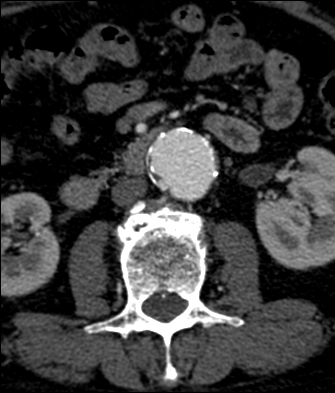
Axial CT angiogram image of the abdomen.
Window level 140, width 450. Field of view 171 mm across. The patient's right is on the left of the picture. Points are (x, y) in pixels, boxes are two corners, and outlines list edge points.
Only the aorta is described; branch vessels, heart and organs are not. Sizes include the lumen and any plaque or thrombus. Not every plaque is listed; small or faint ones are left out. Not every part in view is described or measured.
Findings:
Abdominal aorta outline (181, 127) (186, 127) (206, 138) (216, 157) (216, 176) (199, 197) (177, 197) (169, 190) (157, 186) (148, 172) (147, 152) (153, 140) (161, 132): aneurysmal, about 36 mm across. Lumen: near 230 HU. Wall calcification: (150, 150), along the right wall; (152, 168), on the right side; (162, 135), on the right anterior side; (184, 129), along the anterior wall; (215, 173), along the left wall.
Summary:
Aneurysm of the abdominal aorta. Calcified plaque.